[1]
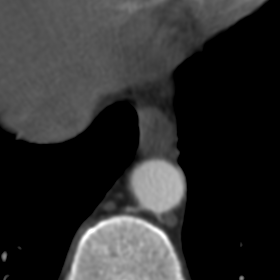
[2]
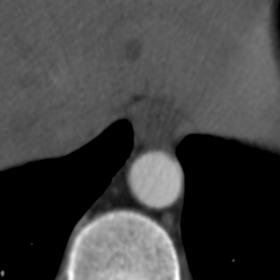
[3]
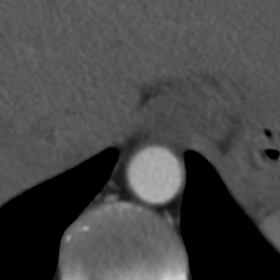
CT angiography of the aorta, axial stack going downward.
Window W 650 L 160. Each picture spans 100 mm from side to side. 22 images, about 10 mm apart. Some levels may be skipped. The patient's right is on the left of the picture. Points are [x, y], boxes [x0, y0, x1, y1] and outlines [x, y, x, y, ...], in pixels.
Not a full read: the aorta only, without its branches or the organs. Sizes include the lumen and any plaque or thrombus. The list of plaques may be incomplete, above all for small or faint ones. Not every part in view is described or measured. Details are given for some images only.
Image 1. Descending thoracic aorta [132, 160, 182, 211]: single lumen, without aneurysm or stenosis, diameter about 18 mm.
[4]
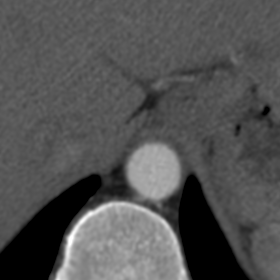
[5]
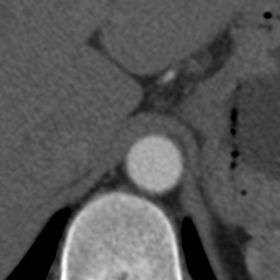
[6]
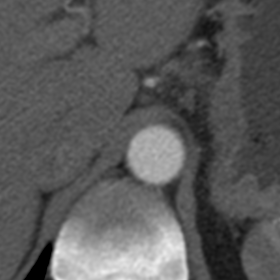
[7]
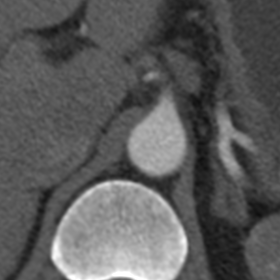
Image 6. Aorta [129, 126, 182, 181]: no aneurysm, dissection or stenosis, measuring 20 by 19 mm.
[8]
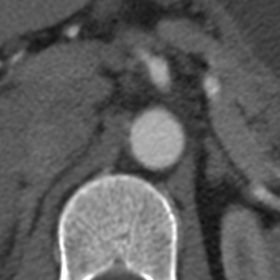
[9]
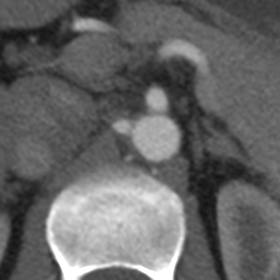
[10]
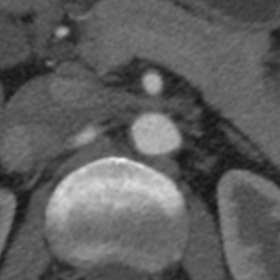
Image 8. Aorta [131, 115, 182, 166]: no aneurysm, dissection or stenosis, diameter about 19 mm.
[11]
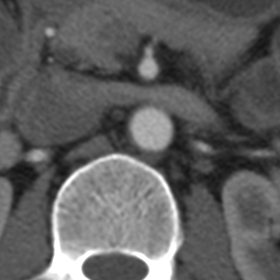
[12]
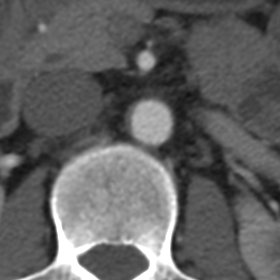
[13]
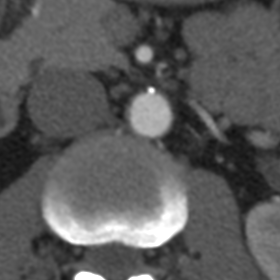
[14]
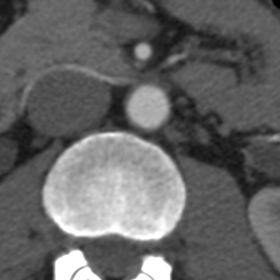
Image 12. Abdominal aorta [123, 96, 177, 146]: not aneurysmal, dissected or narrowed, 20 x 18 mm. Contrast-filled lumen: [151, 122]. Non-calcified plaque or thrombus: [127, 119], on the right side.
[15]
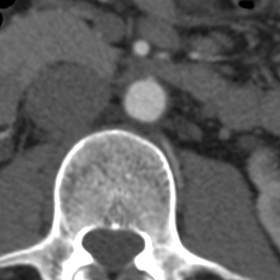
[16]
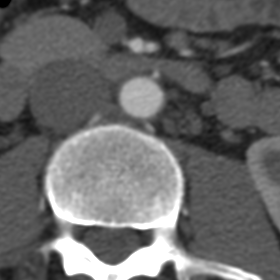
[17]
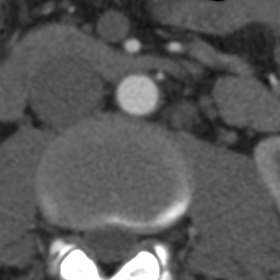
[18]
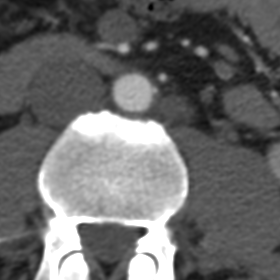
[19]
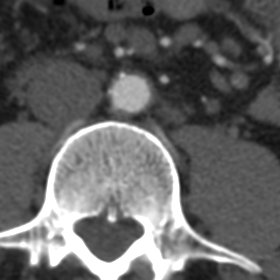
Image 16. Abdominal aorta [119, 77, 162, 117]: no aneurysm, dissection or stenosis, diameter about 15 mm.
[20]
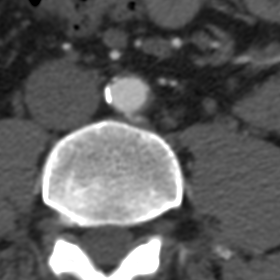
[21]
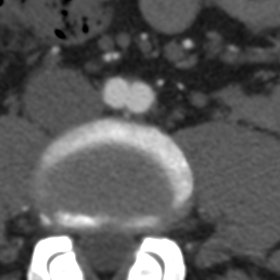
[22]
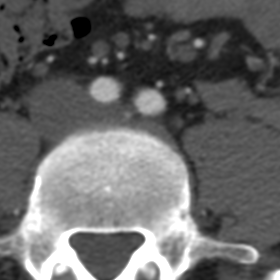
Image 21. Abdominal aorta [104, 79, 152, 112]: not aneurysmal, dissected or narrowed, at or near the bifurcation, short axis about 11 mm.
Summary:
No aneurysm, dissection or stenosis on these images. Atherosclerosis, with calcified and non-calcified wall material.